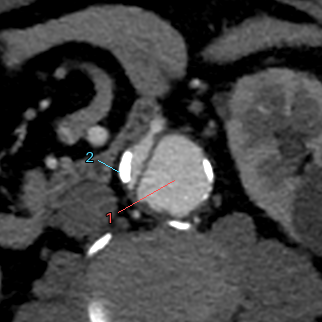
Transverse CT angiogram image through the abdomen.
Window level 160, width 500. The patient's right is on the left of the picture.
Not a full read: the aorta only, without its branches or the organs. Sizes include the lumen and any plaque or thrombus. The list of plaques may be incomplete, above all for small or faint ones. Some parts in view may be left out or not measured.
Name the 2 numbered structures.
1. False lumen of the abdominal aorta.
2. Calcified plaque in the abdominal aorta.
Dissection of the abdominal aorta. Aortic wall calcification.